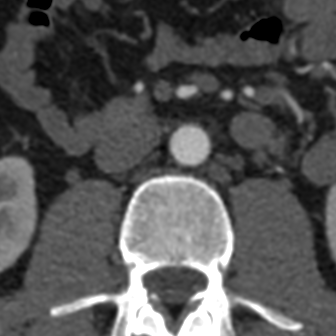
Transverse CT angiogram image through the abdomen.
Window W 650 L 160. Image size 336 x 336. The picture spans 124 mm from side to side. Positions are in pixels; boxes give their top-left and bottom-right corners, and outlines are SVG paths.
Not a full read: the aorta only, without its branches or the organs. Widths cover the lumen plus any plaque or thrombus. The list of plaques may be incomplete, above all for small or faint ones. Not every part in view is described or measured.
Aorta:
Abdominal aorta x1=171 y1=126 x2=208 y2=164: unremarkable, about 14 mm across. Patent lumen: near 290 HU.
Conclusion:
Normal aorta here.